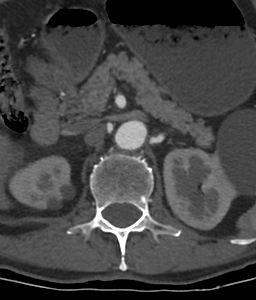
CT angiography of the aorta, axial slice.
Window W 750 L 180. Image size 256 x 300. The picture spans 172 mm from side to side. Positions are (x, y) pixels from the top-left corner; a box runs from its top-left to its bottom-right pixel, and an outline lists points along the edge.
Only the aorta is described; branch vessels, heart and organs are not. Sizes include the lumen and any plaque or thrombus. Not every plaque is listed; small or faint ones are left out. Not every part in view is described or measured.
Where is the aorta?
(115, 121)-(146, 149).
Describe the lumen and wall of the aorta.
Lumen: about 340 HU.
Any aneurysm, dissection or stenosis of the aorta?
Single lumen, without aneurysm or stenosis.
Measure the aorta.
Measuring 22 by 18 mm.